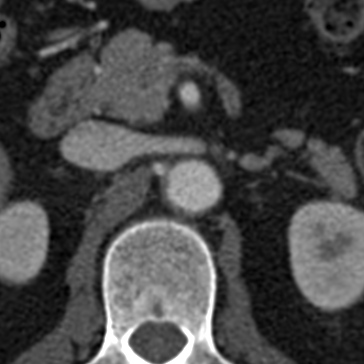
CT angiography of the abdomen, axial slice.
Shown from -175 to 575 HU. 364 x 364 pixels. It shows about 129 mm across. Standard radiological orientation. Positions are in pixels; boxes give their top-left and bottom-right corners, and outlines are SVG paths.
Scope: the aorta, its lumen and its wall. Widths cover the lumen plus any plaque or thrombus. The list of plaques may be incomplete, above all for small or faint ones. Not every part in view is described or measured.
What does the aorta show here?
Abdominal aorta outline M180 162L204 163L215 173L221 185V194L201 212L191 216L171 210L161 193V175Z: not aneurysmal, dissected or narrowed, measuring 21 by 19 mm.